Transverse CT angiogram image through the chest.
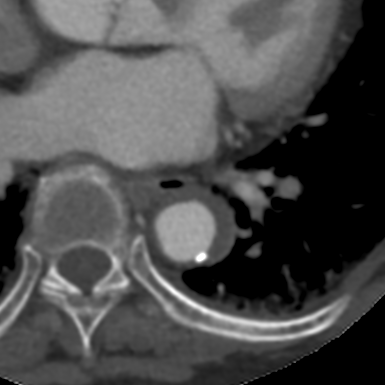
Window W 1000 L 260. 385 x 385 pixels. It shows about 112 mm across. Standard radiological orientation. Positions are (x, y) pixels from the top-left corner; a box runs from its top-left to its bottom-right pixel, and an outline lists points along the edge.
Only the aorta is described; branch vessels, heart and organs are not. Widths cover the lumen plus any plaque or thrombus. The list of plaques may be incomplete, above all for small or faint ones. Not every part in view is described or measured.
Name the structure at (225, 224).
Non-calcified plaque or thrombus in the descending thoracic aorta.
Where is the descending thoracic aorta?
(154, 191)-(236, 264).
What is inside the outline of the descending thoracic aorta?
Patent lumen: outline (189, 201) (201, 203) (211, 213) (215, 234) (211, 245) (198, 246) (192, 259) (173, 259) (163, 252) (154, 222) (159, 212), along the right wall, about 400 HU. Non-calcified plaque or thrombus: outline (194, 191) (219, 196) (234, 213) (234, 240) (215, 259) (209, 259) (208, 250) (216, 234) (212, 213) (197, 200) (174, 200) (175, 196), on the left side. Calcified plaque: (201, 257), on the posterior side.
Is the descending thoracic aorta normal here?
No aneurysm, dissection or stenosis.
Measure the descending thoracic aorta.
Measuring 24 by 21 mm.